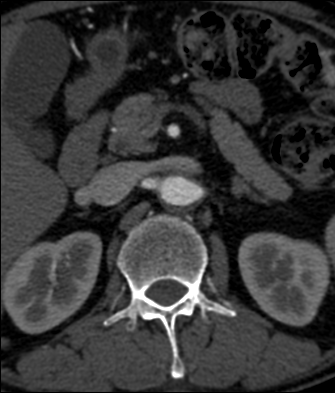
Transverse CT angiography image through the aorta.
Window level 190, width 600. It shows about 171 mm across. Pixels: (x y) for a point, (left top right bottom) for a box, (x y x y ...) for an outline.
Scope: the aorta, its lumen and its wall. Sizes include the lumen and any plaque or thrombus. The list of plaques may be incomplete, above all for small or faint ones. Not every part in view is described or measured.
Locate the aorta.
(157 172 198 214).
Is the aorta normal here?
Wall thickening from plaque or thrombus, without a tight stenosis.
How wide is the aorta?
Diameter about 22 mm.
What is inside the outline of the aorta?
Contrast-filled lumen: (178 191), 65% of the cross-section. Non-calcified wall material: outline (161 199 176 206 186 206 194 200 197 200 198 203 187 213 176 214 169 211 161 203), on the posterior side; (189 177), on the left anterior side.